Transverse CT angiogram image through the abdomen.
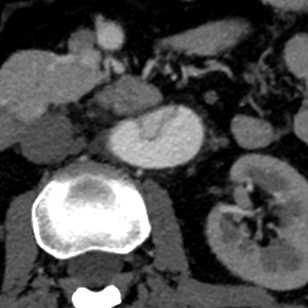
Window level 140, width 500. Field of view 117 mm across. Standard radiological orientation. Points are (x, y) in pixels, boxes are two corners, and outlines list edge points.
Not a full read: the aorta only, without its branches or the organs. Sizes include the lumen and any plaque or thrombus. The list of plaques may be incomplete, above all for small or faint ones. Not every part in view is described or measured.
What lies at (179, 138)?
False lumen of the abdominal aorta.
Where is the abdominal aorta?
(109, 107)-(201, 167).
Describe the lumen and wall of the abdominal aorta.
True lumen: (150, 125), on the anterior side, about 200 HU. False lumen: (179, 138), about 250 HU.
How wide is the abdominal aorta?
About 22 mm wide, cut at a slant.
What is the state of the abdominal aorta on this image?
Dissection.